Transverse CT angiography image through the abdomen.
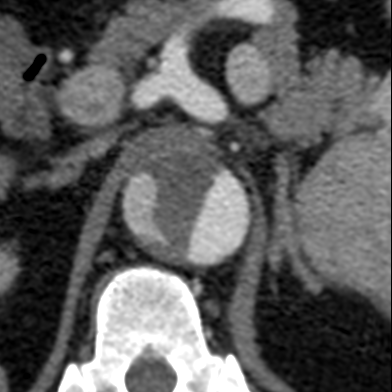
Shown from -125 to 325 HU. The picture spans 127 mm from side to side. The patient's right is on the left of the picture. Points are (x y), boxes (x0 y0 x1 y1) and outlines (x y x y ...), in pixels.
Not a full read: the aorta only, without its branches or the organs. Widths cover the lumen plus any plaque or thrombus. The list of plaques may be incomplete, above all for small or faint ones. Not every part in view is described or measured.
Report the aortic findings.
[{"segment": "abdominal aorta", "location": "outline (168 151 196 151 215 159 240 184 246 197 248 224 242 240 210 264 160 257 144 247 129 226 125 192 131 178 144 163)", "finding": "dissected, with a true and a false lumen", "size": "41 x 36 mm", "true lumen": "(213 243), on the left posterior side, about 220 HU", "false lumen": "outline (142 173 153 180 155 187 154 205 150 207 153 229 148 234 135 232 129 226 125 208 131 178), on the right side, about 150 HU", "non-calcified plaque or thrombus": "(182 181)"}]